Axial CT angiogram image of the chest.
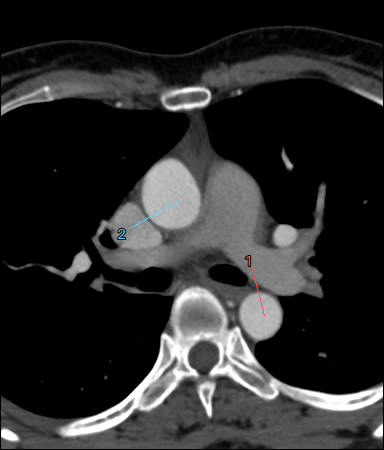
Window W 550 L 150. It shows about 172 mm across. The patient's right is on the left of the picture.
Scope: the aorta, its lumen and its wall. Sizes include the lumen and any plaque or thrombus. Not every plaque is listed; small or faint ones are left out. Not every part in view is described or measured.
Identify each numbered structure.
1. Lumen of the descending thoracic aorta.
2. Lumen of the ascending aorta.
No aneurysm, dissection or stenosis here.